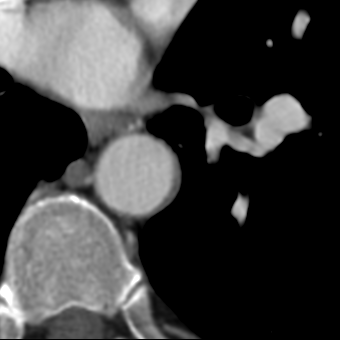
Transverse CT angiography image through the chest.
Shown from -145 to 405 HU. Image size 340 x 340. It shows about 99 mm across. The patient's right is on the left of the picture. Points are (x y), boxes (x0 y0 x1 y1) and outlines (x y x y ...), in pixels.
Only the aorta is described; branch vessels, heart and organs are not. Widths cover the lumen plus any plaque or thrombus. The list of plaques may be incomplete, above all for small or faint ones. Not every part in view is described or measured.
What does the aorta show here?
Descending aorta: (96 136 180 215)
- finding: single lumen, without aneurysm or stenosis
- size: diameter about 24 mm
- contrast-filled lumen: near 230 HU